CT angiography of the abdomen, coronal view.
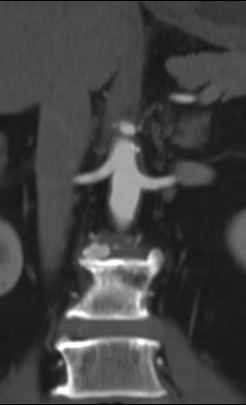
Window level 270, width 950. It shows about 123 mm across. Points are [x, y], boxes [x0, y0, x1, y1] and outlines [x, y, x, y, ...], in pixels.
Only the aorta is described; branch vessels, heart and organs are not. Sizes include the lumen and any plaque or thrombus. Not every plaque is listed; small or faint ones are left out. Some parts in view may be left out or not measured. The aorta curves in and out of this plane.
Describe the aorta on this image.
[{"segment": "abdominal aorta", "location": "[110, 140, 140, 224]", "finding": "no aneurysm, dissection or stenosis", "size": "only partly in this plane"}]